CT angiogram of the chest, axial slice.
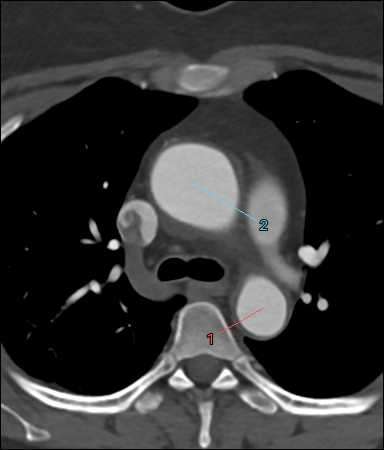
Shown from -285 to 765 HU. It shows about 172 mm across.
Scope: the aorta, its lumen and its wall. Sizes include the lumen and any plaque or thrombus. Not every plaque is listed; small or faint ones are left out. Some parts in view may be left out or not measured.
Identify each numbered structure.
1. Contrast-filled lumen of the descending thoracic aorta.
2. Contrast-filled lumen of the ascending aorta.
Borderline calibre of the ascending aorta.